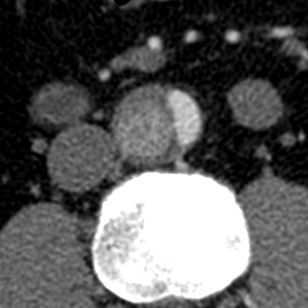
CT angiogram of the abdomen, axial slice.
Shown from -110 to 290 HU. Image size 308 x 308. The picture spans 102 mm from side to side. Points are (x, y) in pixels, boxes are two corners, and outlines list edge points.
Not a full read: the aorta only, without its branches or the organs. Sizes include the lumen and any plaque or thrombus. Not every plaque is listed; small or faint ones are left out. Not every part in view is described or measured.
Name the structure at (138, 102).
Non-calcified plaque or thrombus in the abdominal aorta.
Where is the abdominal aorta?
Outline (143, 91) (181, 91) (196, 104) (200, 116) (198, 134) (181, 151) (159, 161) (143, 161) (127, 155) (116, 136) (118, 112) (131, 97).
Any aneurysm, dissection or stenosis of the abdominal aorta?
Dissection.
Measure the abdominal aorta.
29 x 23 mm.
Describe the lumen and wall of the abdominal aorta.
True lumen: (186, 118), along the left wall, about 190 HU. False lumen: (153, 117), on the right anterior side, about 110 HU. Non-calcified plaque or thrombus: (138, 102), on the right anterior side; (172, 147), on the left posterior side.